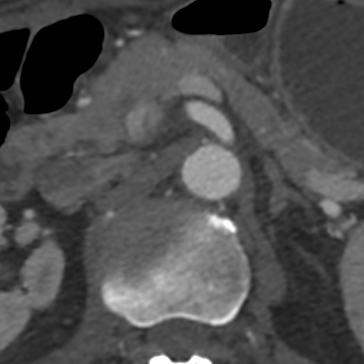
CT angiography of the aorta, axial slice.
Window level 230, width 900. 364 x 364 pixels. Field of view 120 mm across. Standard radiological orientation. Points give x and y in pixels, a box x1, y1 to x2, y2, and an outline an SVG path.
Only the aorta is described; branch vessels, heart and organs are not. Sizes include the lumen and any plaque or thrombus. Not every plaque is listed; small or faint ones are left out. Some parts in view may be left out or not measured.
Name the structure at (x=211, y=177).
Patent lumen of the aorta.
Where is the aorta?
x1=182 y1=140 x2=240 y2=199.
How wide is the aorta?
Measuring 20 by 19 mm.
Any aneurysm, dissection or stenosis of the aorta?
Not aneurysmal, dissected or narrowed.
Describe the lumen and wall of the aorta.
Patent lumen: about 330 HU.